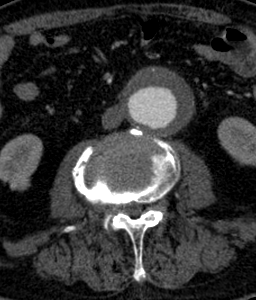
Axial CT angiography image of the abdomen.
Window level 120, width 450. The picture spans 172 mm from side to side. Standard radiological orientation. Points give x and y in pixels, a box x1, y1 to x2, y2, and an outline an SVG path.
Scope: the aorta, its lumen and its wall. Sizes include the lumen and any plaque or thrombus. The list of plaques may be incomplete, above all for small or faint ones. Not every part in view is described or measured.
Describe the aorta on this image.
Abdominal aorta: x1=122 y1=67 x2=192 y2=136
- finding: aneurysmal dilatation
- size: about 47 mm across
- patent lumen: outline M148 87L168 89L176 101L174 117L164 127L152 128L147 124L140 123L136 121L129 112V98L140 89Z
- non-calcified plaque or thrombus: (x=164, y=79), around most of the circumference, about 30 HU